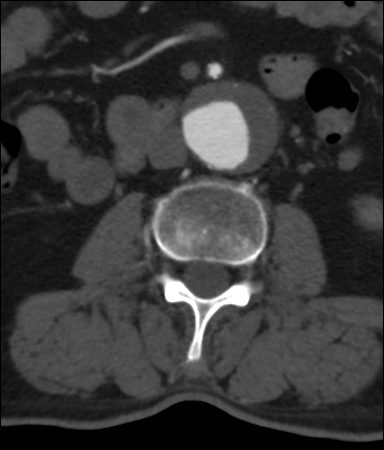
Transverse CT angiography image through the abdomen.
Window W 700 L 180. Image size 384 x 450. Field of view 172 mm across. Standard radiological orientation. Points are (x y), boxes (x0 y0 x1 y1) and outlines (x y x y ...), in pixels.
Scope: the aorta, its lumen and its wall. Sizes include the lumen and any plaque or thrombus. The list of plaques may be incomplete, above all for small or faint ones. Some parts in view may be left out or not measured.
FINDINGS
Abdominal aorta (183 77 281 173): aneurysmal, measuring 44 by 43 mm. Contrast-filled lumen: (217 133), on the right posterior side, about 350 HU. Non-calcified wall material: (260 113), on the left anterior side, about 30 HU.
IMPRESSION
Aneurysm of the abdominal aorta. Non-calcified plaque or thrombus.